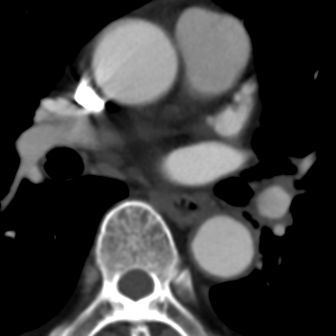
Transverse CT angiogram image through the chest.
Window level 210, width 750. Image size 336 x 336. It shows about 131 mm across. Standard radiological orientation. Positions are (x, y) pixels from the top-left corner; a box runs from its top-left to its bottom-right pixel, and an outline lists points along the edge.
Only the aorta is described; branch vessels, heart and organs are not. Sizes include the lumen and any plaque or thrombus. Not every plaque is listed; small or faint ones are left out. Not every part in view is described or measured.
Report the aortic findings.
Proximal ascending aorta (94, 22)-(175, 102): not aneurysmal, dissected or narrowed, diameter about 32 mm.
Descending aorta (194, 218)-(251, 274): no aneurysm, dissection or stenosis, measuring 23 by 22 mm. Contrast-filled lumen: near 340 HU.